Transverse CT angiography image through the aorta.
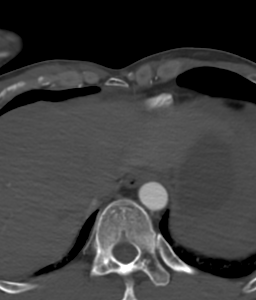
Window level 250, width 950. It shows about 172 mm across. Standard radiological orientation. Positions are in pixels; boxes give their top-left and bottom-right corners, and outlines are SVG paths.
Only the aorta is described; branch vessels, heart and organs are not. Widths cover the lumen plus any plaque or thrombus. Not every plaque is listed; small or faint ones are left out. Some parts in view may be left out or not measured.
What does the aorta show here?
[{"segment": "aorta", "location": "outline M149 182L160 184L166 192V203L159 209L147 207L140 199L139 191L141 187Z", "finding": "unremarkable", "size": "measuring 20 by 18 mm"}]